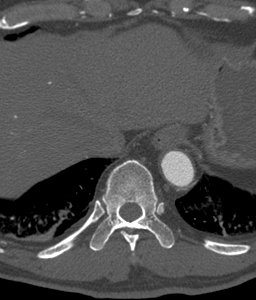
Transverse CT angiography image through the chest.
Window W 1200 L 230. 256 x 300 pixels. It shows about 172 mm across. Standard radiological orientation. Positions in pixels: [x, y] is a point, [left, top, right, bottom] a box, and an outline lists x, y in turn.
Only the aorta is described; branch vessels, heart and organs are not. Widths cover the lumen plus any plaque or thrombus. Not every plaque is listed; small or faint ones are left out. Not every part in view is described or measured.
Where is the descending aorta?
[162, 151, 193, 185].
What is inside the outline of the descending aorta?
Contrast-filled lumen: near 500 HU.
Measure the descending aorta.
About 20 mm wide, cut at a slant.
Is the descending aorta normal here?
Not aneurysmal, dissected or narrowed.